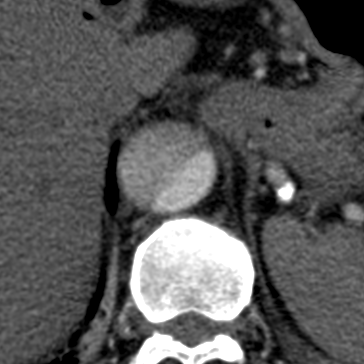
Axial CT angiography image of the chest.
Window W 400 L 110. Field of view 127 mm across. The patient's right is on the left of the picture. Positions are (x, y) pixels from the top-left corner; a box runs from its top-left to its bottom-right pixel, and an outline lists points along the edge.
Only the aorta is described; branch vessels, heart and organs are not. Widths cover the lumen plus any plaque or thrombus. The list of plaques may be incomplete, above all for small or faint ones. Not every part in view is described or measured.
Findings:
Descending aorta outline (152, 120) (176, 120) (189, 125) (203, 139) (213, 161) (211, 183) (195, 201) (180, 209) (152, 209) (139, 203) (125, 189) (119, 175) (119, 153) (125, 139) (140, 125): dissected, with a true and a false lumen, 33 x 31 mm. True lumen: (190, 183), along the left posterior wall, near 180 HU. False lumen: (153, 154), on the right anterior side, near 110 HU.
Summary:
Dissection of the descending aorta.